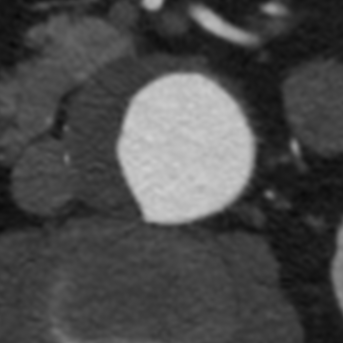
Transverse CT angiogram image through the abdomen.
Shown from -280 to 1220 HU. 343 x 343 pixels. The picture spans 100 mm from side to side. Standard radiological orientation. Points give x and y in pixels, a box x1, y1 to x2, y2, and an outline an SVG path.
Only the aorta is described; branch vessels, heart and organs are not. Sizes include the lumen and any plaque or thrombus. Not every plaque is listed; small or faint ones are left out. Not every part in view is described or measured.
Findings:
Abdominal aorta x1=65 y1=57 x2=255 y2=224: aneurysm, short axis about 49 mm (oblique cut). Contrast-filled lumen: outline M193 72L215 80L239 104L255 138L248 182L222 210L210 215L178 224L146 222L115 152L122 120L132 96L148 82L164 73Z, on the left side. Non-calcified wall material: outline M162 57L192 59L212 68L219 77L212 79L195 70L164 72L131 96L114 152L140 212H122L95 201L79 185L69 163L72 152L67 143V120L79 92L98 73L132 59Z, on the right side.
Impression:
Aneurysm of the abdominal aorta. Non-calcified plaque or thrombus.